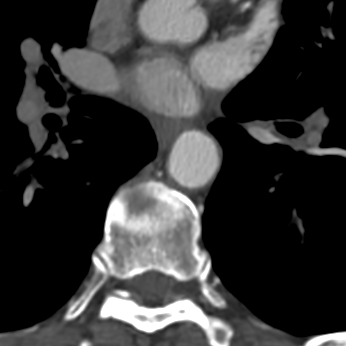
Axial CT angiography image of the chest.
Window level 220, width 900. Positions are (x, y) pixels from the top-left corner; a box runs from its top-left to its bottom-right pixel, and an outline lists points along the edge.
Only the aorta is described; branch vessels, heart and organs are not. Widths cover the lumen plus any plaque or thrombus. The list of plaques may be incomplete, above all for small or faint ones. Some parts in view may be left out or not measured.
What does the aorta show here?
Descending thoracic aorta: (170, 132)-(215, 186)
- finding: single lumen, without aneurysm or stenosis
- lumen: near 390 HU